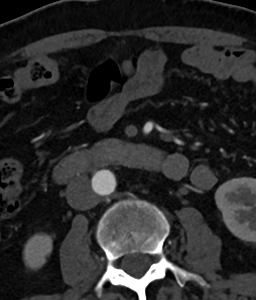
Axial CT angiogram image of the abdomen.
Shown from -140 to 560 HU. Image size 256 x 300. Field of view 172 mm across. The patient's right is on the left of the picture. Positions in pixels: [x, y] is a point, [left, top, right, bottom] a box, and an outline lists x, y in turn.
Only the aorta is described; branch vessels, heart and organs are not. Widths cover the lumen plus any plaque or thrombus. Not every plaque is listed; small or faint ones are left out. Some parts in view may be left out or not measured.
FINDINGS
Abdominal aorta [92, 171, 114, 193]: no aneurysm, dissection or stenosis, about 16 mm across.
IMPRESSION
No aneurysm, dissection or stenosis here.